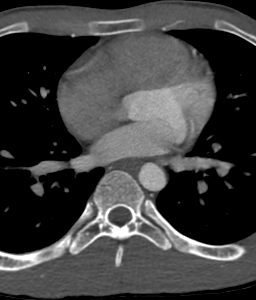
Transverse CT angiography image through the chest.
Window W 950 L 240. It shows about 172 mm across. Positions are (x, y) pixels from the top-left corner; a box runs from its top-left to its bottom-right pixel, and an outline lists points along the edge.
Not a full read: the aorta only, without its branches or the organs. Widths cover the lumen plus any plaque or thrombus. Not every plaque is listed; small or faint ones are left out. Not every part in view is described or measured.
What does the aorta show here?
Descending aorta outline (147, 163) (156, 165) (164, 175) (165, 183) (157, 190) (146, 188) (139, 180) (141, 168): normal, 20 x 16 mm. Contrast-filled lumen: near 390 HU.